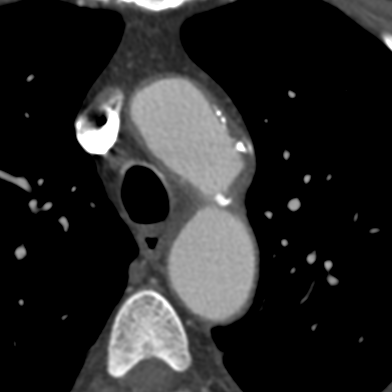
CT angiogram of the upper chest, axial slice.
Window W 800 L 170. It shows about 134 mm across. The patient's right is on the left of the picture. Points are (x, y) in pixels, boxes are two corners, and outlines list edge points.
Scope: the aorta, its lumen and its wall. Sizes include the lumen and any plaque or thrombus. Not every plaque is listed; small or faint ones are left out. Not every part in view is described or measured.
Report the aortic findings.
Aortic arch outline (165, 78) (181, 78) (195, 86) (224, 112) (228, 133) (248, 143) (242, 167) (228, 185) (232, 194) (228, 212) (250, 238) (254, 271) (246, 299) (224, 319) (195, 313) (169, 274) (174, 242) (208, 199) (149, 148) (131, 118) (135, 95): wall partly thickened by non-enhancing material, cut lengthwise, about 28 mm wide. Calcified plaque: (218, 113); (224, 202); (240, 147).